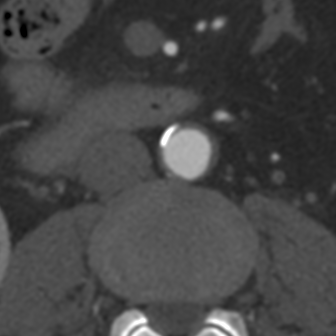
CT angiography of the abdomen, axial slice.
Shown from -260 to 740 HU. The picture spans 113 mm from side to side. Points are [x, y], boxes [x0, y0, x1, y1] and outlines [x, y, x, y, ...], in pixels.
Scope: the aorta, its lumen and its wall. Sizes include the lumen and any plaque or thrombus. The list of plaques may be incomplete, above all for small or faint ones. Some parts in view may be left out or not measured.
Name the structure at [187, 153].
Lumen of the abdominal aorta.
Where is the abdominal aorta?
Outline [170, 125, 196, 131, 206, 139, 208, 152, 198, 174, 172, 174, 167, 169, 161, 136].
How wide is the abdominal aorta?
18 x 15 mm.
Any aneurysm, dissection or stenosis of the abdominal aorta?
Not aneurysmal, dissected or narrowed.
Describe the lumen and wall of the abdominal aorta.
Lumen: near 420 HU. Wall calcification: [164, 140], along the right anterior wall.